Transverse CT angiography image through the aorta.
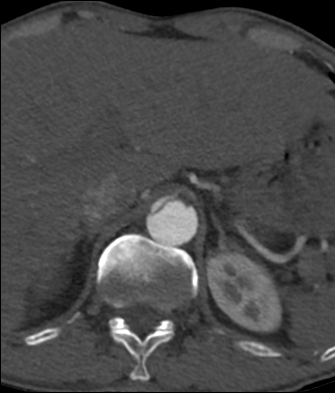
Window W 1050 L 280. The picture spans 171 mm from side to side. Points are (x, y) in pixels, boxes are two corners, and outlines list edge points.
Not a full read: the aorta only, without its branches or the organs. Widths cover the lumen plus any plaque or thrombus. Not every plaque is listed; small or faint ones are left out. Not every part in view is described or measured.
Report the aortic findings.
Aorta (147, 197)-(197, 247): dissected, with a true and a false lumen, about 26 mm across. True lumen: (158, 204), on the right anterior side, about 400 HU. False lumen: (174, 225), near 500 HU.